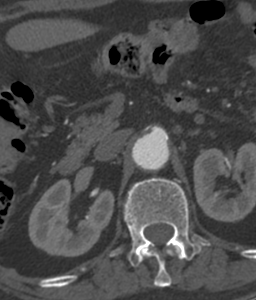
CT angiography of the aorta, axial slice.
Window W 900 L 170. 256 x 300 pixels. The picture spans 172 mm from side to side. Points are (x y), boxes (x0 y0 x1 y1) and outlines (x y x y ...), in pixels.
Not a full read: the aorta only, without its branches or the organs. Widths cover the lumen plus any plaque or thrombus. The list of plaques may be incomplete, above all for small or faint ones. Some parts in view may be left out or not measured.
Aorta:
Aorta (130 129 171 172): wider than usual, measuring 30 by 28 mm. Lumen: (151 151). Non-calcified wall material: (143 132), on the right anterior side, about 40 HU.
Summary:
Mild dilatation of the aorta. Non-calcified plaque or thrombus.